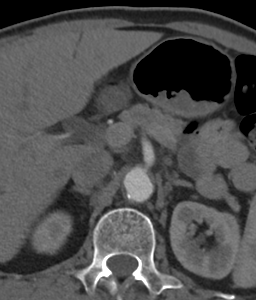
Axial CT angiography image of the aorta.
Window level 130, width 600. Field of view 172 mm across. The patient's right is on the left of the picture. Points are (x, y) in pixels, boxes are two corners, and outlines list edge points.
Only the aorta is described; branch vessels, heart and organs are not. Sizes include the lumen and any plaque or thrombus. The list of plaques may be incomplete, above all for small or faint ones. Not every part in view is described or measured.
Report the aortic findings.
Aorta: (122, 167)-(155, 202)
- finding: single lumen, without aneurysm or stenosis
- size: measuring 25 by 23 mm
- patent lumen: outline (136, 168) (140, 168) (143, 173) (146, 174) (152, 185) (148, 196) (139, 201) (128, 196) (129, 193) (124, 183) (126, 175)
- non-calcified plaque or thrombus: (125, 191), on the right side; (151, 178), on the left side